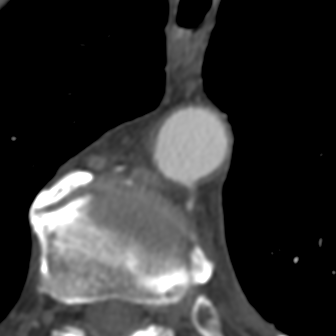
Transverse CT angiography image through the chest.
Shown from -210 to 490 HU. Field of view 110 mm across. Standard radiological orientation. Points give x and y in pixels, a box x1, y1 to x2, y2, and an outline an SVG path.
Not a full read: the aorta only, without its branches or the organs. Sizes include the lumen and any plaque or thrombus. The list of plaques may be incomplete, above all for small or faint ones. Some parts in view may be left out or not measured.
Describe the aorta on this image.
Descending aorta outline M188 108L207 110L220 121L226 149L209 172L192 181H180L168 177L159 168L157 141L163 125L176 112Z: no aneurysm, dissection or stenosis, measuring 25 by 22 mm.